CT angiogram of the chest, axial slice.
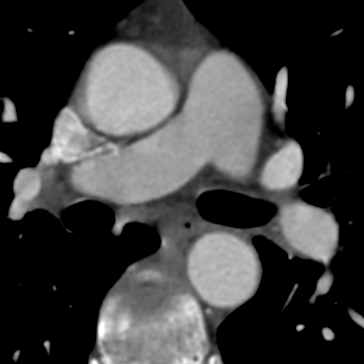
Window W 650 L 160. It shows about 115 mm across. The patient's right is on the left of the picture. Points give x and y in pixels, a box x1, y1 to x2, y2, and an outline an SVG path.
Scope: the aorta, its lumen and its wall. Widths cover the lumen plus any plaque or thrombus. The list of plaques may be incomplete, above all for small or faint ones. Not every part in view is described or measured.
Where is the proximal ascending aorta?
Outline M111 45H133L145 51L174 80V107L154 127L133 133H107L81 111L90 66Z.
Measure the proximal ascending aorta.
About 29 mm across.
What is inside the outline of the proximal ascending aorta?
Lumen: about 300 HU.
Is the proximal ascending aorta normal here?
No aneurysm, dissection or stenosis.
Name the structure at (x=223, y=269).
Lumen of the descending aorta.
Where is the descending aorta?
Outline M206 234H231L254 253L256 283L240 303L230 307L211 305L198 294L187 274L189 253Z.
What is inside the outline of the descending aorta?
Lumen: about 290 HU.
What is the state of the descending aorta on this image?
Normal.
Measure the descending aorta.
24 x 22 mm.